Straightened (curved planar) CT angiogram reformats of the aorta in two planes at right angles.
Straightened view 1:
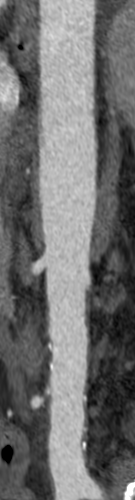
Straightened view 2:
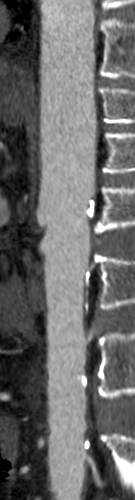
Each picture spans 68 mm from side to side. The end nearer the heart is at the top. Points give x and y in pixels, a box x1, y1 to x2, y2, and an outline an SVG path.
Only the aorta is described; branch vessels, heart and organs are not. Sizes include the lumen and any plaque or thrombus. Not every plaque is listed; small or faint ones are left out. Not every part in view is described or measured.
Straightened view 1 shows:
Aorta from the descending thoracic part to the abdominal part outline M39 0L96 2L92 41L96 86L92 90L97 102L94 178L98 194L88 255L89 377L84 414L86 468L98 488L82 499H54L46 473L50 355L45 333L47 271L40 261L45 250L38 177Z: no aneurysm, dissection or stenosis, up to about 28 mm wide on this picture. Non-calcified plaque or thrombus: (x=84, y=438).
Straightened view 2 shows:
Aorta from the descending thoracic part to the abdominal part outline M40 0H98L96 29L101 31L93 73L99 118L86 333V436L91 442L87 491L80 499L54 498L44 463L49 435L44 425L49 344L41 247L45 233L37 214L41 189V170L36 166L41 157Z: not aneurysmal, dissected or narrowed, greatest width here about 29 mm. Non-calcified plaque or thrombus: (x=96, y=8); (x=96, y=36). Wall calcification: (x=84, y=381); (x=87, y=275); (x=91, y=211).
Summary:
No aneurysm, dissection or stenosis here. Atherosclerosis, with calcified plaque and non-calcified plaque or thrombus.